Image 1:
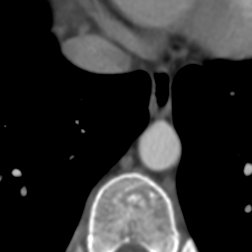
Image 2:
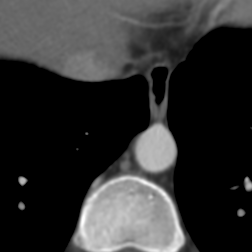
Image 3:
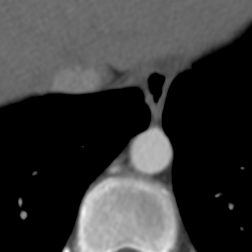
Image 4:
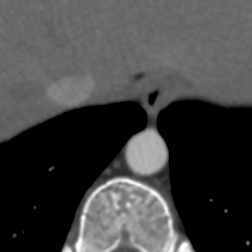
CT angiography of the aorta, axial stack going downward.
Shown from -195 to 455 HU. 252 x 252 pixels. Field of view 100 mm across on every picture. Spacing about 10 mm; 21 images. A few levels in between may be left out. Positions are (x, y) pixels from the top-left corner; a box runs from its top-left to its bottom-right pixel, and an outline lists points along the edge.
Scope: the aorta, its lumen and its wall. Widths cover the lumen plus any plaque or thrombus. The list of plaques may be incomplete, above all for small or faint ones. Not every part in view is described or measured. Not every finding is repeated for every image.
Image 3. Descending aorta (132, 129)-(170, 171): normal, diameter about 16 mm.
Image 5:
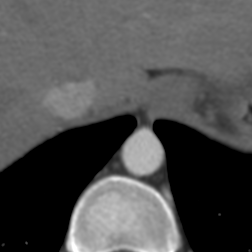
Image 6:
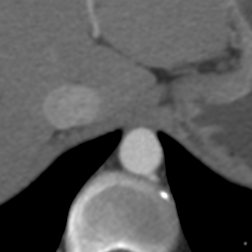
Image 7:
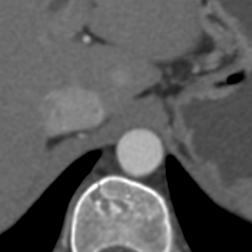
Image 7. Aorta (118, 130)-(161, 173): unremarkable, 18 x 17 mm.
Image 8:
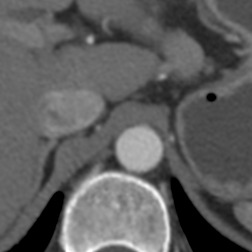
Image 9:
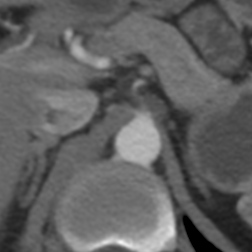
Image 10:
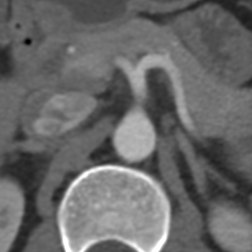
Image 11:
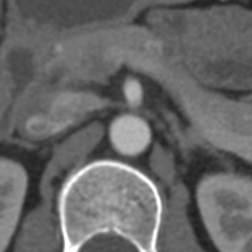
Image 8. Aorta (117, 127)-(161, 170): normal, 18 x 17 mm.
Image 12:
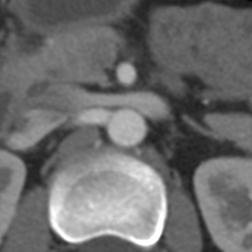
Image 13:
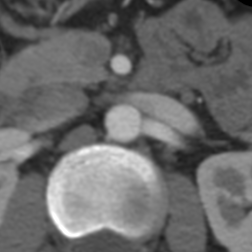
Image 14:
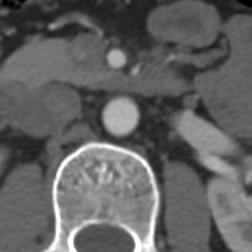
Image 14. Abdominal aorta (105, 100)-(136, 133): unremarkable, diameter about 13 mm.
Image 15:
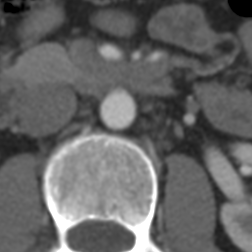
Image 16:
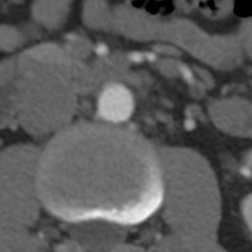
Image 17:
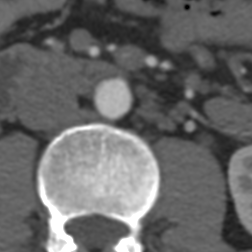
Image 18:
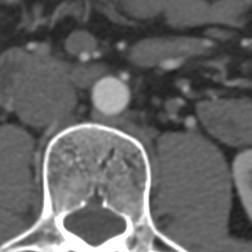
Image 17. Abdominal aorta (96, 80)-(129, 117): unremarkable, measuring 15 by 14 mm.
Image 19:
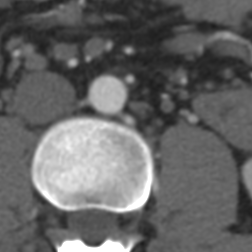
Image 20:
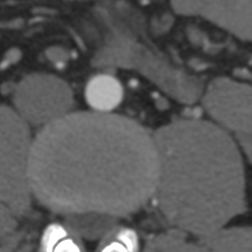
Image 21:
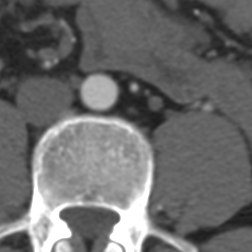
Image 21. Abdominal aorta (83, 76)-(116, 107): unremarkable, measuring 14 by 13 mm.
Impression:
Normal aorta on these images.